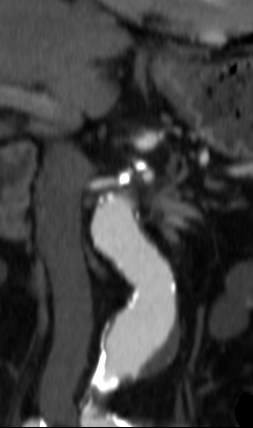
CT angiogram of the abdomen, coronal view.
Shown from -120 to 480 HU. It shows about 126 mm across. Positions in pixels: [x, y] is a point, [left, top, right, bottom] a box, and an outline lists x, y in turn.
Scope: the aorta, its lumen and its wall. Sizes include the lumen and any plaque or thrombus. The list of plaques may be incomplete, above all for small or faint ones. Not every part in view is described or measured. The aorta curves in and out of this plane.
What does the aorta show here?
Abdominal aorta outline [108, 196, 121, 198, 129, 204, 131, 217, 135, 218, 138, 232, 154, 249, 154, 252, 127, 276, 119, 270, 111, 255, 95, 250, 96, 241, 92, 232, 92, 223, 101, 199]: not aneurysmal, dissected or narrowed, up to about 22 mm wide on this picture.
Abdominal aorta outline [155, 251, 171, 273, 177, 296, 174, 310, 178, 311, 179, 335, 174, 357, 156, 375, 124, 382, 117, 390, 90, 390, 105, 321, 130, 301, 132, 286, 128, 283, 132, 281, 127, 277]: aneurysmal, greatest width here about 35 mm. Contrast-filled lumen: outline [155, 252, 171, 273, 173, 281, 170, 284, 171, 294, 174, 296, 173, 321, 163, 342, 151, 351, 135, 374, 124, 372, 119, 378, 113, 375, 106, 380, 108, 336, 117, 317, 122, 313, 125, 315, 132, 313, 138, 305, 139, 289, 129, 276]. Non-calcified wall material: [110, 322]; [160, 357]. Wall calcification: [100, 368]; [135, 296]; [172, 287].